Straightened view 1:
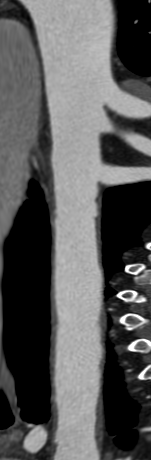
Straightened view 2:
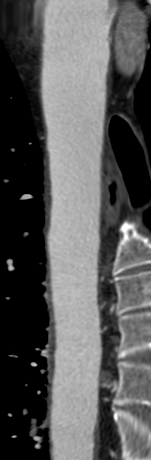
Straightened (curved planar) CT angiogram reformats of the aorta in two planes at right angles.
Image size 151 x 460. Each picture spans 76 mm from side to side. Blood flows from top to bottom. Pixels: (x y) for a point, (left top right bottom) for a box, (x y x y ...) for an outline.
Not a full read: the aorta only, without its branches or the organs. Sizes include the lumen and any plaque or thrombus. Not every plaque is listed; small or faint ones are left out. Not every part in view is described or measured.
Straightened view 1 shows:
Aorta from the ascending part to the descending thoracic part outline (22 0 110 4 111 79 97 133 103 182 95 182 92 217 103 319 94 404 102 425 97 459 52 457 53 410 59 404 50 363 58 198 44 58): slightly wide in the ascending part (borderline), with no dissection or stenosis, greatest width here about 35 mm. Non-calcified wall material: (54 340); (56 418); (97 431).
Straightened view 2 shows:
Aorta from the ascending part to the descending thoracic part (42 0 112 459): single lumen, without aneurysm or stenosis, greatest width here about 32 mm. Non-calcified wall material: (54 341); (95 440).
Summary:
Borderline calibre of the proximal ascending aorta. Atherosclerosis, with non-calcified plaque or thrombus.